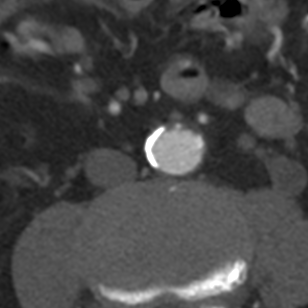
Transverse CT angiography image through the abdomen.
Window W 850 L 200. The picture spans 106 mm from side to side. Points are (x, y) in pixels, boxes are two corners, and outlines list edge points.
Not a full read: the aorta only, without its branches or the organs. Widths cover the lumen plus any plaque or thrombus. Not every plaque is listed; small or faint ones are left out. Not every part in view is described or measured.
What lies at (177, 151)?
Lumen of the abdominal aorta.
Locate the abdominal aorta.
(145, 125)-(202, 173).
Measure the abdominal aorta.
20 x 17 mm.
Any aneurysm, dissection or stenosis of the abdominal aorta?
Not aneurysmal, dissected or narrowed.
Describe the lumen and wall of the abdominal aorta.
Lumen: (177, 151). Calcified plaque: (150, 141), on the right side; (199, 145), on the left side.